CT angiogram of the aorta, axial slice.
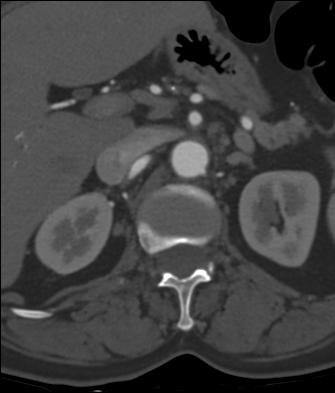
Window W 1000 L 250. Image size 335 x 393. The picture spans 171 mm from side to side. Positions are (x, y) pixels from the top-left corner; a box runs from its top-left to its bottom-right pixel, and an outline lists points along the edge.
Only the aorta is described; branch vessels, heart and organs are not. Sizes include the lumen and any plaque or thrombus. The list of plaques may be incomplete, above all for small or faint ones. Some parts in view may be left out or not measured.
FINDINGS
Aorta (172, 140)-(207, 177): no aneurysm, dissection or stenosis, measuring 20 by 18 mm. Patent lumen: near 400 HU.
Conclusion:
No aneurysm, dissection or stenosis here.